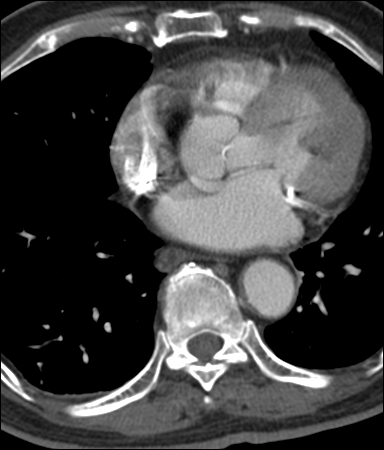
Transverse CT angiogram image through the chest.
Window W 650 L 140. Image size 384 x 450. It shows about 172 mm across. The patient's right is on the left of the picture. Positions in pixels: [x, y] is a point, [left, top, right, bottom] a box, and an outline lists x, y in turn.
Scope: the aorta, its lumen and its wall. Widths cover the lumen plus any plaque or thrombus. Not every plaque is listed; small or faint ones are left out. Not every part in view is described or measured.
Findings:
Descending aorta [245, 261, 293, 315]: no aneurysm, dissection or stenosis, 25 x 21 mm.
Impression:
No aneurysm, dissection or stenosis here.